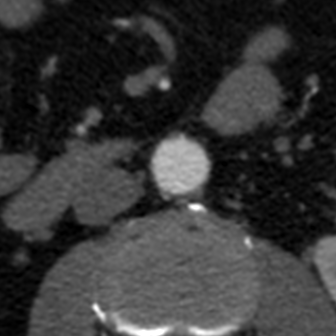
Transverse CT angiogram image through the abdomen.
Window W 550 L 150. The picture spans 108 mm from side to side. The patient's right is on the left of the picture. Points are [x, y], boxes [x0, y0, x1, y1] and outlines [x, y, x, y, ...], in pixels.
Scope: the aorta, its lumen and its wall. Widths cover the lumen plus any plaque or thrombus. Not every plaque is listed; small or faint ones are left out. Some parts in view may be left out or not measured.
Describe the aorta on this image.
[{"segment": "abdominal aorta", "location": "[151, 139, 207, 194]", "finding": "no aneurysm, dissection or stenosis", "size": "measuring 18 by 18 mm"}]